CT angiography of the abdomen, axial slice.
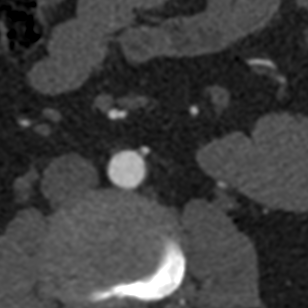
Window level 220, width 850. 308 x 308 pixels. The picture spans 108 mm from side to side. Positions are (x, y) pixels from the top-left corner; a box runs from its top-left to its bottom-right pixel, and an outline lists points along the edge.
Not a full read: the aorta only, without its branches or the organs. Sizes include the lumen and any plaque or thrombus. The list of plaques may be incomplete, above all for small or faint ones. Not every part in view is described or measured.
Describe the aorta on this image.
Abdominal aorta (109, 151)-(143, 186): normal, diameter about 13 mm. Patent lumen: about 390 HU.